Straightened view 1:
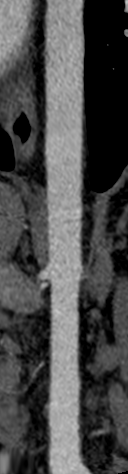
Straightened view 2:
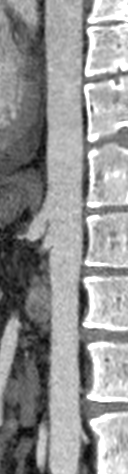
Straightened (curved planar) CT angiogram reformats of the aorta in two planes at right angles.
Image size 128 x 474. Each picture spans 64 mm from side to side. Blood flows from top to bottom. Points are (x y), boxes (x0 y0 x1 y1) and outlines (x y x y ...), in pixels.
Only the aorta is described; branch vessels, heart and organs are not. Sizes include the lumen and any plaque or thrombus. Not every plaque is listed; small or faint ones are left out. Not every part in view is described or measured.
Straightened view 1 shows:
Aorta from the descending thoracic part to the abdominal part: (44 0 88 473)
- finding: normal
- size: greatest width here about 18 mm
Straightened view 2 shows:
Aorta from the descending thoracic part to the abdominal part: (37 0 82 473)
- finding: unremarkable
- size: up to about 19 mm wide on this picture
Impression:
Normal aorta here.